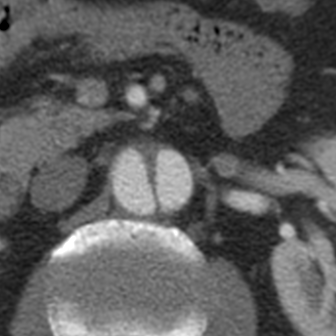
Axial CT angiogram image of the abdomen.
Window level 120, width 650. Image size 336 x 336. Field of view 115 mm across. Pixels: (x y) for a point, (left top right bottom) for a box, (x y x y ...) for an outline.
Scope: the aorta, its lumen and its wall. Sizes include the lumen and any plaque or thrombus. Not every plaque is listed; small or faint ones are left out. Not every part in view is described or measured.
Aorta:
Abdominal aorta (108 143 192 215): dissection, measuring 29 by 24 mm. True lumen: outline (162 149 178 153 192 177 190 194 172 209 165 209 157 194 157 154), along the left wall. False lumen: outline (130 150 141 156 154 198 154 209 146 215 128 211 118 201 112 187 114 165), along the right wall, near 260 HU. Non-calcified plaque or thrombus: outline (138 143 160 147 153 183 148 181 143 157 135 150), on the anterior side, near 50 HU.
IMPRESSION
Dissection of the abdominal aorta.